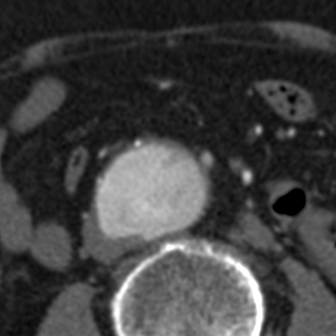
CT angiogram of the abdomen, axial slice.
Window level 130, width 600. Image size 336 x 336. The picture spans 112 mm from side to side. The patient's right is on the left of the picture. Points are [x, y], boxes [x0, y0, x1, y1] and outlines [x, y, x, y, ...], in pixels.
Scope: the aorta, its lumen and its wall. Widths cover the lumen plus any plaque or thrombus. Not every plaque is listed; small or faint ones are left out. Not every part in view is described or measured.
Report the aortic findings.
Abdominal aorta: outline [136, 142, 148, 142, 184, 154, 195, 163, 203, 179, 203, 201, 195, 217, 167, 237, 143, 245, 130, 245, 108, 235, 100, 227, 98, 217, 98, 176]
- finding: aneurysmal
- size: 38 x 32 mm
- non-calcified wall material: [135, 239], on the posterior side